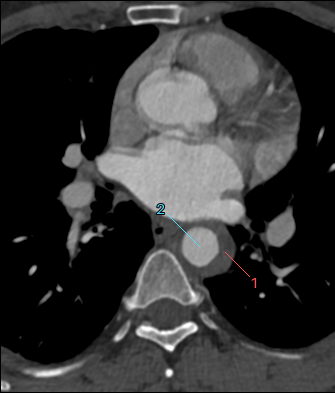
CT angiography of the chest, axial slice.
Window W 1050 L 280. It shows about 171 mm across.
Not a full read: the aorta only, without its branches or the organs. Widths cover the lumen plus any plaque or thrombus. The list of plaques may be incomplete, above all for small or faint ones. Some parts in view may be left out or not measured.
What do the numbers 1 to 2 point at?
1. Wall thickening in the descending thoracic aorta.
2. Lumen of the descending thoracic aorta.
Non-enhancing wall thickening of the descending thoracic aorta.